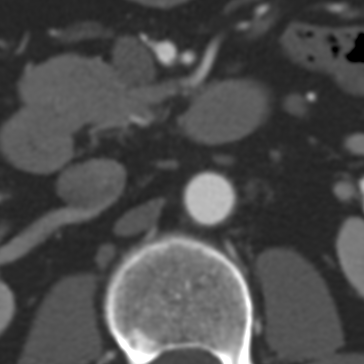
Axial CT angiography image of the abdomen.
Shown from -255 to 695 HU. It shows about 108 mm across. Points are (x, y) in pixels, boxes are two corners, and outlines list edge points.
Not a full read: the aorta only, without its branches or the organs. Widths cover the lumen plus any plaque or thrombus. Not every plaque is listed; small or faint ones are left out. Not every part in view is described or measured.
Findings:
Abdominal aorta (186, 174)-(234, 223): normal, about 15 mm across. Contrast-filled lumen: near 440 HU.
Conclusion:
Normal aorta here.